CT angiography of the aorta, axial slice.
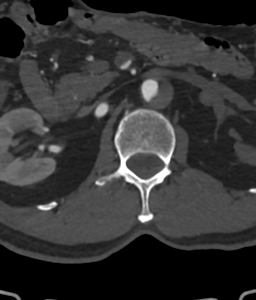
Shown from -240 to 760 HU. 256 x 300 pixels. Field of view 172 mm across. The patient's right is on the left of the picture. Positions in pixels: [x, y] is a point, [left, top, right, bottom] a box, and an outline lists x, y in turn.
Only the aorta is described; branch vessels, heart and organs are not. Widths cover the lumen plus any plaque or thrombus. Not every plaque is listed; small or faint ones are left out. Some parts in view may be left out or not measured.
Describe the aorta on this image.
Aorta: [142, 78, 173, 108]
- finding: dissected, with a true and a false lumen
- size: 22 x 20 mm
- true lumen: outline [149, 79, 157, 83, 157, 91, 149, 100, 146, 100, 142, 93, 142, 84], along the right anterior wall, about 500 HU
- false lumen: outline [156, 78, 167, 81, 173, 91, 170, 102, 160, 108, 152, 107, 146, 102, 157, 94, 158, 83, 155, 80], on the left posterior side, near 60 HU